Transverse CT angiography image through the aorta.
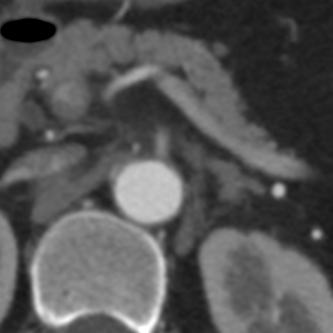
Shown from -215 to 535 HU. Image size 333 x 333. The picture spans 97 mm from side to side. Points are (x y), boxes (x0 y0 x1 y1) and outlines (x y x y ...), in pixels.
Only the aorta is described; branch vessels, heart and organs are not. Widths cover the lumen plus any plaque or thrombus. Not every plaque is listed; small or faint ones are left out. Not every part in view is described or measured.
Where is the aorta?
Outline (132 163 162 163 176 175 181 182 181 198 171 215 155 222 141 222 120 206 115 196 117 178).
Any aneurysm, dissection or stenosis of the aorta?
Single lumen, without aneurysm or stenosis.
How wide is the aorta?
Diameter about 19 mm.
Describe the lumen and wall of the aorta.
Lumen: near 350 HU.